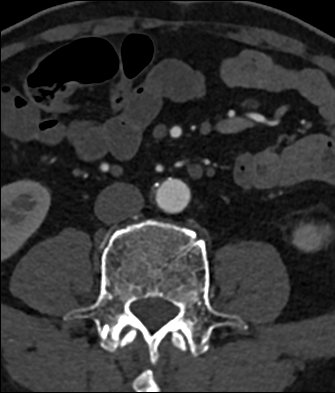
Axial CT angiography image of the abdomen.
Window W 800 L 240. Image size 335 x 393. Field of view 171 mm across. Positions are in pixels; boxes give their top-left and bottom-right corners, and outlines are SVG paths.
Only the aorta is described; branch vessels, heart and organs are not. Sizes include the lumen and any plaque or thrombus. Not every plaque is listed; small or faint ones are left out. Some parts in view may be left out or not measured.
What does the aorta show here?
Abdominal aorta x1=153 y1=178 x2=188 y2=211: no aneurysm, dissection or stenosis, about 18 mm across. Contrast-filled lumen: near 320 HU. Calcified plaque: (x=156, y=184), on the right anterior side.